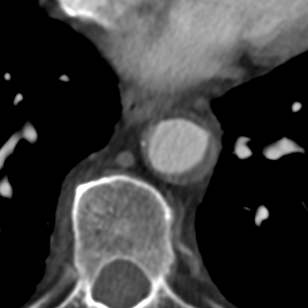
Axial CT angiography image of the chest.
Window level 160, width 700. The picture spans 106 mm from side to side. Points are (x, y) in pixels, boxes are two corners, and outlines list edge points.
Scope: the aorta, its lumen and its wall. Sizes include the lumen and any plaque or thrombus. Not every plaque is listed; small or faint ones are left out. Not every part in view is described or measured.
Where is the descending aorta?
(145, 117)-(214, 182).
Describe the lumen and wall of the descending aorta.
Lumen: (176, 146), about 260 HU. Non-calcified plaque or thrombus: outline (209, 139) (214, 142) (214, 157) (208, 170) (195, 180) (171, 180) (170, 175) (183, 173) (204, 158), along the left posterior wall.
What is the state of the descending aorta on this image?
No aneurysm, dissection or stenosis.
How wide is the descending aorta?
Diameter about 23 mm.